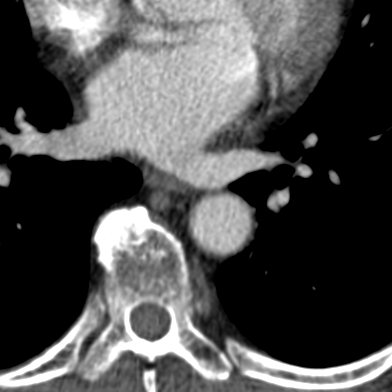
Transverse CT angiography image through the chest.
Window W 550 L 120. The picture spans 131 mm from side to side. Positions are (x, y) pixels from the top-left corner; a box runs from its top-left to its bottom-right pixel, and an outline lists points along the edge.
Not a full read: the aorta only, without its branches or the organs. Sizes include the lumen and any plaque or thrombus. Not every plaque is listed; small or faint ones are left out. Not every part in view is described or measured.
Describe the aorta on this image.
[{"segment": "descending thoracic aorta", "location": "(189, 191)-(250, 252)", "finding": "no aneurysm, dissection or stenosis", "size": "about 21 mm across"}]